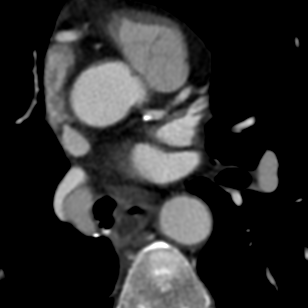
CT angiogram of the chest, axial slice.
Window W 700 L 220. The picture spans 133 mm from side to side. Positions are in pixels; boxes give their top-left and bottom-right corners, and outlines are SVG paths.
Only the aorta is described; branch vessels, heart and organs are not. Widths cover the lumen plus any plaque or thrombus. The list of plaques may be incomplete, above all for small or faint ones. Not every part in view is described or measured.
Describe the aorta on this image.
Proximal ascending aorta x1=71 y1=63 x2=131 y2=124: no aneurysm, dissection or stenosis, about 26 mm across. Patent lumen: about 350 HU.
Descending aorta x1=160 y1=197 x2=209 y2=243: single lumen, without aneurysm or stenosis, diameter about 21 mm.